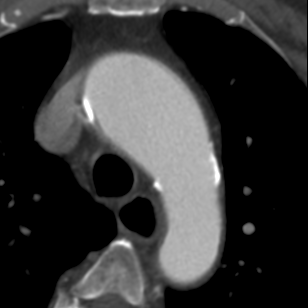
Transverse CT angiogram image through the upper chest.
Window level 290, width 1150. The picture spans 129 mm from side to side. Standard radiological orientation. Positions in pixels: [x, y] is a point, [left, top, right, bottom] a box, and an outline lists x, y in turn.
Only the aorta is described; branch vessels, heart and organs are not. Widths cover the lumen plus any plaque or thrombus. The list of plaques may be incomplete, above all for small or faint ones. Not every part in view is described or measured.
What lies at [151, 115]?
Lumen of the aortic arch.
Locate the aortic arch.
Outline [117, 52, 145, 55, 171, 70, 194, 96, 214, 139, 221, 233, 213, 263, 194, 281, 171, 280, 159, 266, 167, 218, 153, 179, 83, 118, 83, 86, 89, 68, 104, 55].
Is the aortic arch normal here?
Partly aneurysmal.
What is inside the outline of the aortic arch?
Lumen: near 500 HU. Wall calcification: [90, 113]; [157, 184]; [217, 176].
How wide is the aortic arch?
Cut lengthwise, about 39 mm wide.